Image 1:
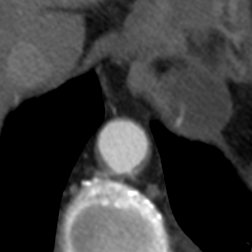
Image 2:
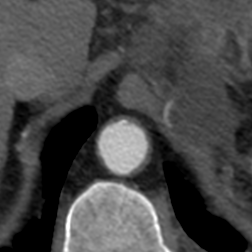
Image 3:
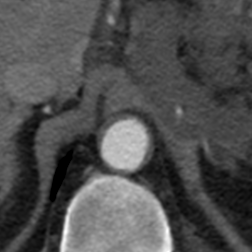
CT angiogram of the aorta, axial stack going downward.
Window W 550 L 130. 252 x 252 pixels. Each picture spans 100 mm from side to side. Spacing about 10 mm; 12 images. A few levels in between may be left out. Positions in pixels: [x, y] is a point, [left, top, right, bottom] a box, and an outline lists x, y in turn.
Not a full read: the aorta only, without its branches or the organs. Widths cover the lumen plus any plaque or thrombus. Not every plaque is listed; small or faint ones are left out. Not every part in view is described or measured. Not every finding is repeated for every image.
Image 1. Aorta [97, 122, 152, 176]: not aneurysmal, dissected or narrowed, about 21 mm across. Patent lumen: [123, 145]. Non-calcified plaque or thrombus: [148, 157], on the left posterior side.
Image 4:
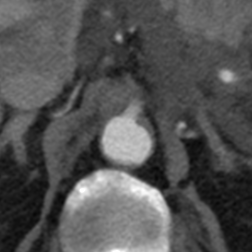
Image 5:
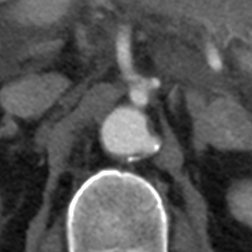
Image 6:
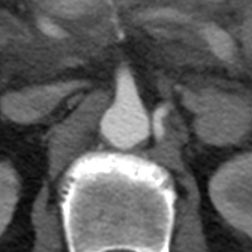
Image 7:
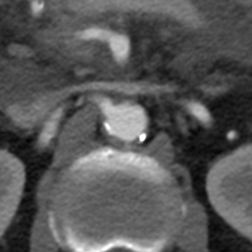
Image 5. Aorta [104, 108, 155, 160]: single lumen, without aneurysm or stenosis, measuring 21 by 21 mm. Patent lumen: [121, 131]. Non-calcified plaque or thrombus: [138, 155], on the posterior side; [150, 126], along the left anterior wall.
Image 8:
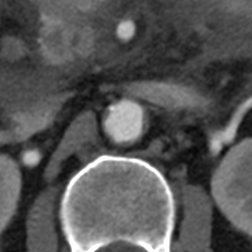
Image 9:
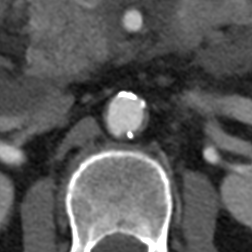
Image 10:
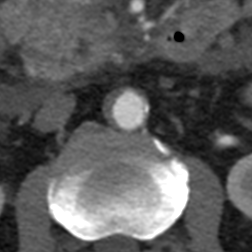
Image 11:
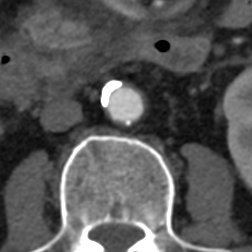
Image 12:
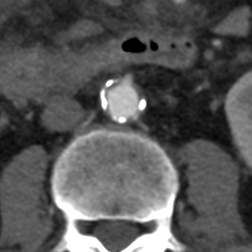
Image 8. Abdominal aorta [99, 103, 149, 148]: not aneurysmal, dissected or narrowed, measuring 20 by 18 mm. Patent lumen: [124, 119]. Non-calcified plaque or thrombus: [145, 124].
Conclusion:
No aneurysm, dissection or stenosis on these images. Atherosclerosis, with calcified and non-calcified wall material.